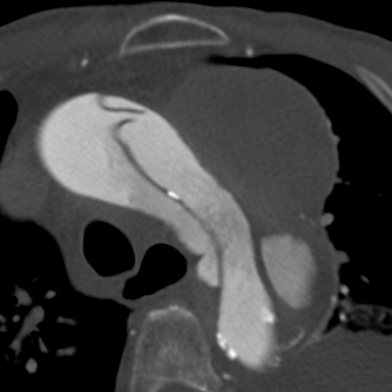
Axial CT angiography image of the upper chest.
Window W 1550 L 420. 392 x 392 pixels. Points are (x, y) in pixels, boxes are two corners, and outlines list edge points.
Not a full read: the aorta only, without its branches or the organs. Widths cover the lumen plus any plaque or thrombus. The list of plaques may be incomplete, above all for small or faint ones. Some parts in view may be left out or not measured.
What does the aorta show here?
Aortic arch outline (212, 68) (253, 68) (286, 79) (306, 95) (332, 140) (332, 174) (319, 204) (319, 228) (330, 254) (330, 300) (308, 339) (259, 368) (229, 359) (215, 343) (200, 313) (196, 256) (168, 224) (61, 187) (37, 147) (48, 114) (79, 94) (113, 94) (166, 112) (190, 79): dissected and aneurysmal. True lumen: (169, 167), about 680 HU. False lumen: outline (88, 92) (114, 129) (117, 146) (140, 173) (166, 201) (179, 201) (210, 227) (222, 283) (207, 285) (196, 276) (202, 256) (162, 220) (138, 209) (77, 196) (50, 176) (39, 156) (39, 128) (57, 105); outline (285, 234) (305, 242) (312, 258) (306, 301) (297, 308) (290, 307) (276, 295) (261, 256) (264, 238). Non-calcified wall material: (209, 301); (262, 139). Wall calcification: (232, 353); (269, 318).